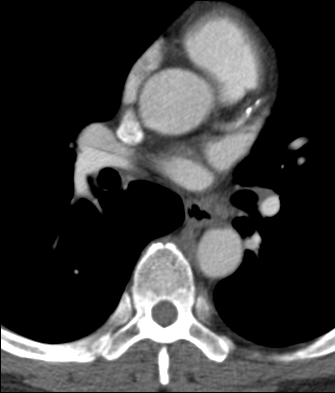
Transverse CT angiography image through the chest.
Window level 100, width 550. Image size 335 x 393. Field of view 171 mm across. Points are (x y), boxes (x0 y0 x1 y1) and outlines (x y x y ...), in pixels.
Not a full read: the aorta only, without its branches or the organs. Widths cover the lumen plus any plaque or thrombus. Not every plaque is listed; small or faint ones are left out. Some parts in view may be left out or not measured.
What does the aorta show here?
Proximal ascending aorta: outline (168 69 179 69 197 76 209 87 210 91 210 106 202 118 188 130 178 133 164 133 141 116 140 96 147 82 154 75)
- finding: single lumen, without dissection or stenosis; this cut does not show the true width
- size: short axis about 32 mm (oblique cut)
Descending aorta: outline (211 228 227 228 235 233 243 244 243 259 230 274 208 275 195 259 195 244 198 238)
- finding: no aneurysm, dissection or stenosis
- size: measuring 26 by 24 mm